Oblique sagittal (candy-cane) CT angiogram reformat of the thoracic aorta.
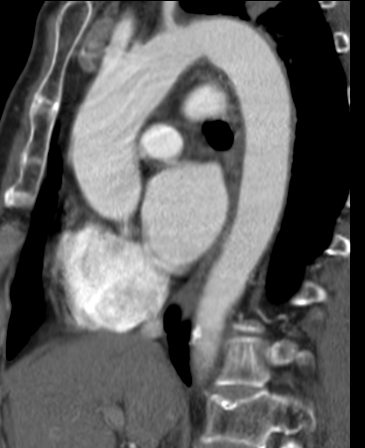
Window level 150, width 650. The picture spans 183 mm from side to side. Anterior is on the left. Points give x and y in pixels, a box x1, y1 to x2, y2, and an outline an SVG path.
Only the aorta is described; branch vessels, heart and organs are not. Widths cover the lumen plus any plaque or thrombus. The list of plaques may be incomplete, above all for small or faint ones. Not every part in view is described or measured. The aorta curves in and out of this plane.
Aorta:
Aorta from the ascending part to the descending thoracic part x1=71 y1=17 x2=289 y2=362: no aneurysm, dissection or stenosis, greatest width here about 32 mm. Calcified plaque: (x=196, y=334).
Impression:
No aneurysm, dissection or stenosis here. Atherosclerosis, with aortic wall calcification.